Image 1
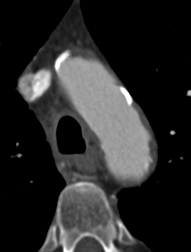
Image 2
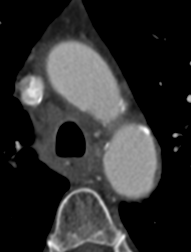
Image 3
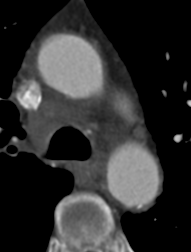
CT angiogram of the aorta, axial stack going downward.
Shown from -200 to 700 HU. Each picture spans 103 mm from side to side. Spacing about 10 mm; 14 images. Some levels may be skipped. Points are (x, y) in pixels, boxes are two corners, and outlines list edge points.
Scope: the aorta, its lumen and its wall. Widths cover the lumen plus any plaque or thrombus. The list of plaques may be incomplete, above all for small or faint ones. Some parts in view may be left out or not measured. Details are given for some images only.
Image 2. Aortic arch outline (68, 42) (88, 47) (102, 59) (111, 73) (119, 94) (127, 101) (118, 123) (144, 125) (152, 134) (158, 147) (159, 174) (147, 192) (138, 195) (119, 193) (105, 173) (104, 144) (114, 137) (118, 125) (101, 122) (53, 86) (48, 73) (49, 55) (55, 47): no aneurysm, dissection or stenosis, seen along its length, about 29 mm in width. Non-calcified wall material: (156, 173). Calcified plaque: (146, 131).
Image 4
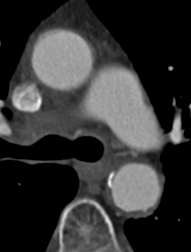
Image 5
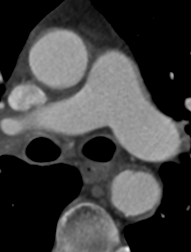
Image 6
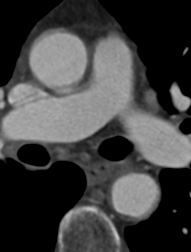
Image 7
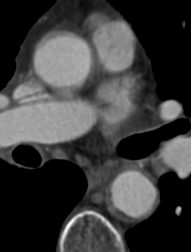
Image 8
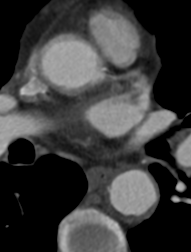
Image 5. Ascending aorta (29, 31)-(86, 86): no aneurysm, dissection or stenosis, diameter about 31 mm. Descending thoracic aorta (110, 170)-(159, 218): single lumen, without aneurysm or stenosis, measuring 27 by 26 mm. Non-calcified wall material: (142, 215), on the left posterior side.
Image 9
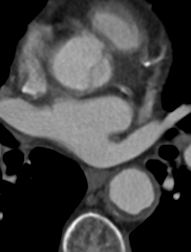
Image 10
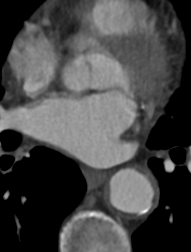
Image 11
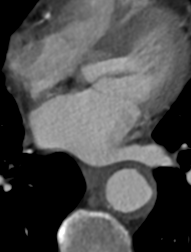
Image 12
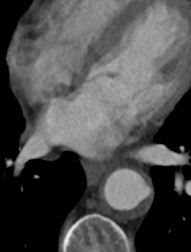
Image 9. Proximal ascending aorta (53, 34)-(109, 89): no aneurysm, dissection or stenosis, measuring 30 by 29 mm. Descending thoracic aorta (107, 168)-(157, 218): single lumen, without aneurysm or stenosis, about 28 mm across. Patent lumen: (131, 191). Non-calcified wall material: (126, 215), on the posterior side; (154, 186), on the left anterior side.
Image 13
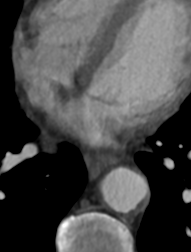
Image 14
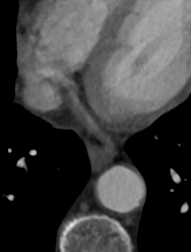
Image 13. Descending thoracic aorta (103, 168)-(148, 215): single lumen, without aneurysm or stenosis, measuring 26 by 25 mm. Patent lumen: (123, 189). Non-calcified wall material: (120, 213), on the right posterior side; (141, 205), along the left posterior wall.
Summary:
No aneurysm, dissection or stenosis on these images. Atherosclerosis, with calcified and non-calcified wall material.